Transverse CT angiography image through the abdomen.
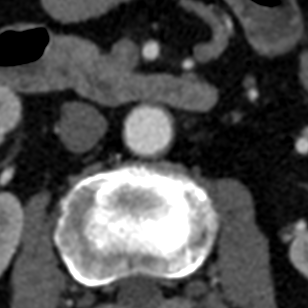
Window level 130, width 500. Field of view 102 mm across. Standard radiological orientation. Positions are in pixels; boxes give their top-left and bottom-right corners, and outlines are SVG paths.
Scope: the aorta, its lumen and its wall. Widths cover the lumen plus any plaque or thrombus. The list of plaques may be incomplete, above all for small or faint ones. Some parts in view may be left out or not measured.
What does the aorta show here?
[{"segment": "abdominal aorta", "location": "x1=121 y1=103 x2=175 y2=157", "finding": "single lumen, without aneurysm or stenosis", "size": "18 x 18 mm", "contrast-filled lumen": "outline M145 109L161 112L169 126L167 142L150 153L138 151L127 142L129 118L134 112Z, near 250 HU"}]